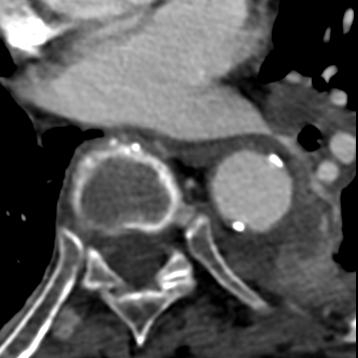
Transverse CT angiogram image through the chest.
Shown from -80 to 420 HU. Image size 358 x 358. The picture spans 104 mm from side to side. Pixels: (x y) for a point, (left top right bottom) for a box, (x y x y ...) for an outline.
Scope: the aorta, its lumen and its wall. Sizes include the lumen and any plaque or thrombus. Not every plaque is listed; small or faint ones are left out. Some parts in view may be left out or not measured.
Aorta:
Descending thoracic aorta (210 148 294 232): single lumen, without aneurysm or stenosis, measuring 25 by 24 mm. Patent lumen: near 240 HU. Wall calcification: (238 226), on the posterior side; (275 159), along the left anterior wall.
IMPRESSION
No aneurysm, dissection or stenosis here. Atherosclerosis, with calcified plaque.